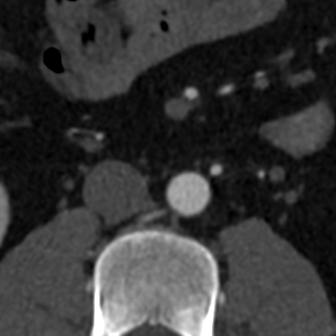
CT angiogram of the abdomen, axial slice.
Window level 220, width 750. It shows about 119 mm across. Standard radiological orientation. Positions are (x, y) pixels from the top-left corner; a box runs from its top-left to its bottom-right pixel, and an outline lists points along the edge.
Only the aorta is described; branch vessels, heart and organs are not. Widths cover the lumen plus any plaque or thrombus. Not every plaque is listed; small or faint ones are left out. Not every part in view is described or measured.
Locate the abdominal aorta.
Outline (179, 175) (199, 175) (207, 183) (209, 197) (193, 213) (181, 213) (168, 200) (168, 188).
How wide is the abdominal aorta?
Diameter about 14 mm.
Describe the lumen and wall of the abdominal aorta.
Patent lumen: about 310 HU.
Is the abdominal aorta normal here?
Unremarkable.